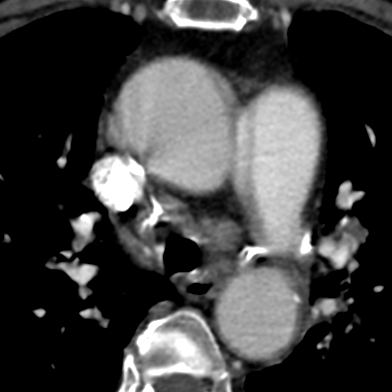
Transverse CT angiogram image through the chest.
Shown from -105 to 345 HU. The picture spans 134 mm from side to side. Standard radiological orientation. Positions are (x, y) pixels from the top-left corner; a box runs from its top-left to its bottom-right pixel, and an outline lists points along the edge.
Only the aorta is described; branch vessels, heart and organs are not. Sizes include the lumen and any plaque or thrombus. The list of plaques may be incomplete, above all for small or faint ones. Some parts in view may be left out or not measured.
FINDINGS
Ascending aorta (118, 59)-(234, 193): mildly dilated, about 40 mm wide, cut at a slant. Lumen: near 190 HU.
Descending thoracic aorta (218, 252)-(307, 357): single lumen, without aneurysm or stenosis, short axis about 28 mm (oblique cut). Lumen: about 180 HU. Non-calcified plaque or thrombus: outline (287, 272) (295, 274) (307, 288) (307, 307) (300, 316) (296, 315) (300, 298) (289, 287), along the left anterior wall. Wall calcification: (254, 252), on the anterior side.
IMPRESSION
Mild dilatation of the ascending aorta. Atherosclerosis, with calcified plaque and non-calcified plaque or thrombus.